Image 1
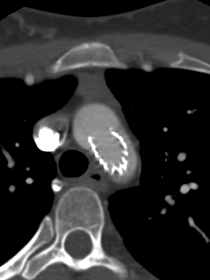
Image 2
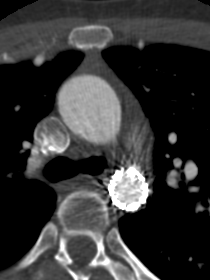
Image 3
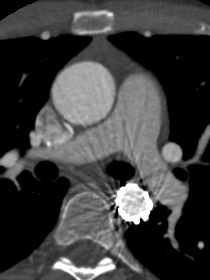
Consecutive axial CT images running from head to feet.
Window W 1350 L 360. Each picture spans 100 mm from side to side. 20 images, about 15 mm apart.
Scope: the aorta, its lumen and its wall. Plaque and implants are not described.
Images 1-3 pass through the ascending aorta, aortic arch and descending aorta.
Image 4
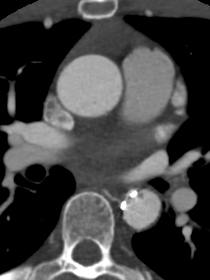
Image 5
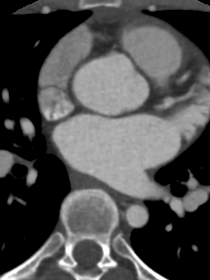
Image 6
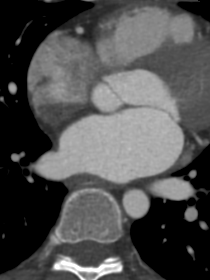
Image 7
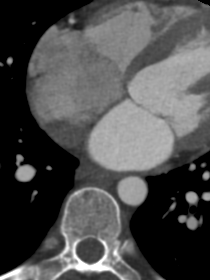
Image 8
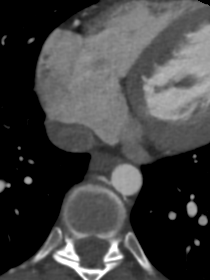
Images 4-8 pass through the ascending aorta and descending aorta.
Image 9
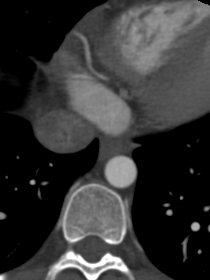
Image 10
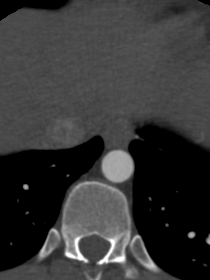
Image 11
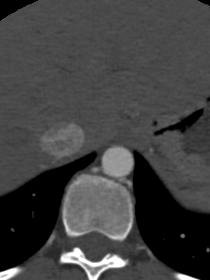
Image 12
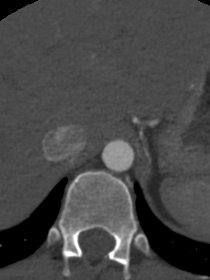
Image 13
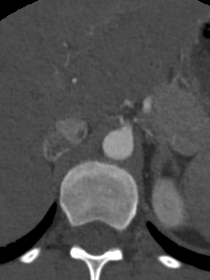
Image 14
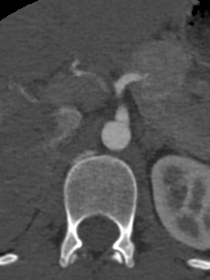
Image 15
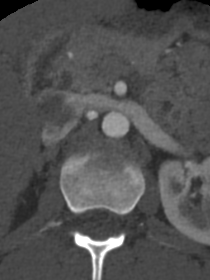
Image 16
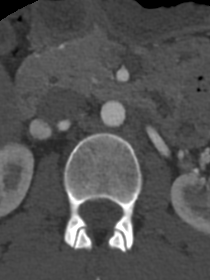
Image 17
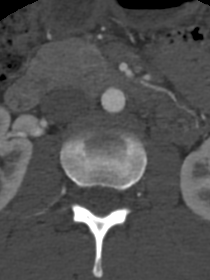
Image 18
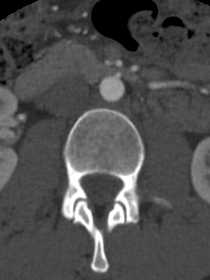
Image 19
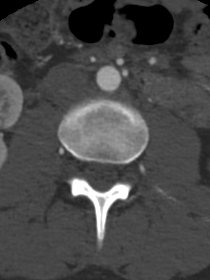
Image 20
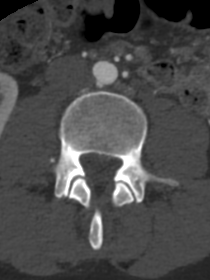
Images 17-20 pass through the abdominal aorta and aortic bifurcation.
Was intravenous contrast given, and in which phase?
Contrast-enhanced, arterial phase. The aortic blood measures about 520 HU.